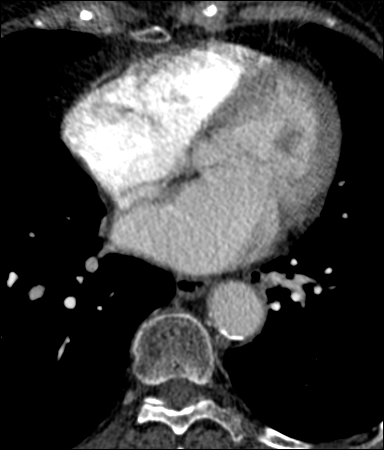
CT angiogram of the chest, axial slice.
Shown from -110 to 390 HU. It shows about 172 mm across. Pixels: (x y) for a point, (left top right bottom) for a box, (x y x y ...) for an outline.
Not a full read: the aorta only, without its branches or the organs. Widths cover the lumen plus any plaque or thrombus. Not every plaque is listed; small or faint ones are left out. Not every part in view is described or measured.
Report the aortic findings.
Descending thoracic aorta: outline (228 282 244 284 264 297 263 320 257 333 246 341 233 341 220 336 207 317 207 300 222 284)
- finding: single lumen, without aneurysm or stenosis
- size: diameter about 26 mm
- contrast-filled lumen: (236 309)
- non-calcified plaque or thrombus: (260 297), on the left anterior side, about 70 HU
- calcified plaque: (235 337), on the posterior side